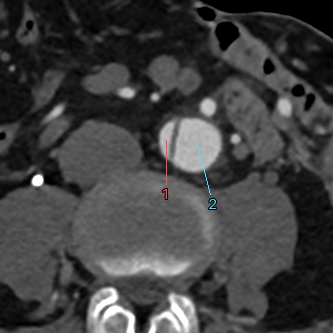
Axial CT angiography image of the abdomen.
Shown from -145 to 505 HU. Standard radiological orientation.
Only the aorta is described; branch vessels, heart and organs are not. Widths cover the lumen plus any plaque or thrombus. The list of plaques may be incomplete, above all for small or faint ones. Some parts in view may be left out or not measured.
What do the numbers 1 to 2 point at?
1. True lumen of the abdominal aorta.
2. False lumen of the abdominal aorta.
Dissection of the abdominal aorta.